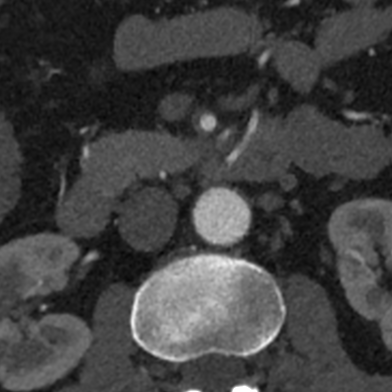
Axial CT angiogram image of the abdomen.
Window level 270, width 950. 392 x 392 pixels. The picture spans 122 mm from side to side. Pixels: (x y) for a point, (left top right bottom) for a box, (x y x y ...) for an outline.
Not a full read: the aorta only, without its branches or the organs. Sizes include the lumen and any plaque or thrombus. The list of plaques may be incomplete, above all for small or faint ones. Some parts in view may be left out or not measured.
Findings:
Abdominal aorta (194 187 249 242): not aneurysmal, dissected or narrowed, diameter about 18 mm.
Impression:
No aneurysm, dissection or stenosis here.